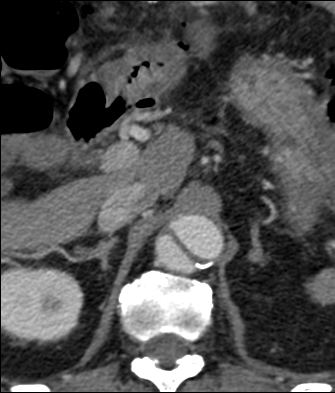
Transverse CT angiogram image through the aorta.
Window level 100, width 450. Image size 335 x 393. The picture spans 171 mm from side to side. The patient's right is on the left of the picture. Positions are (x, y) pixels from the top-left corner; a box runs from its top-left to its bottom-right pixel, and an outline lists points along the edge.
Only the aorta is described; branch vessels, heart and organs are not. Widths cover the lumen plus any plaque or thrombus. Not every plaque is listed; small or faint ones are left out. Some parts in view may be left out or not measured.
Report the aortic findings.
Aorta: (156, 215)-(222, 273)
- finding: dissected, with a true and a false lumen
- size: measuring 34 by 29 mm
- true lumen: outline (166, 234) (172, 237) (172, 240) (191, 261) (190, 266) (193, 270) (189, 273) (169, 269) (157, 258) (159, 255) (156, 241), on the right posterior side
- false lumen: (190, 231), on the left anterior side, near 190 HU
- wall calcification: (203, 266), along the left posterior wall